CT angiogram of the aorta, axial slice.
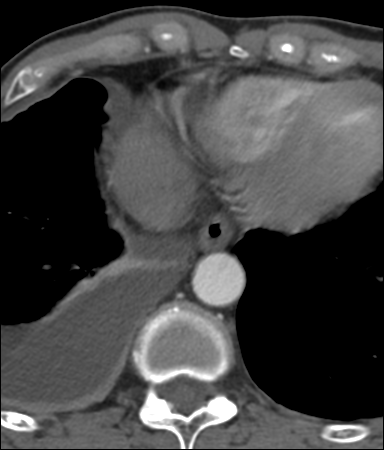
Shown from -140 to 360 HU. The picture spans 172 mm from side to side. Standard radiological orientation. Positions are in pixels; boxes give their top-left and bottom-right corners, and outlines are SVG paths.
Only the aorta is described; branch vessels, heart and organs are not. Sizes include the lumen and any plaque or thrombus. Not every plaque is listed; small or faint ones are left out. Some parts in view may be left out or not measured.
Aorta:
Aorta x1=194 y1=254 x2=243 y2=305: single lumen, without aneurysm or stenosis, measuring 24 by 22 mm. Lumen: near 220 HU.
Conclusion:
No aneurysm, dissection or stenosis here.